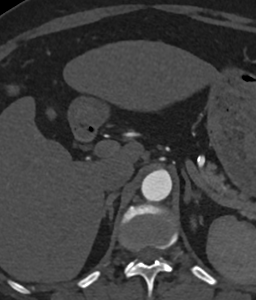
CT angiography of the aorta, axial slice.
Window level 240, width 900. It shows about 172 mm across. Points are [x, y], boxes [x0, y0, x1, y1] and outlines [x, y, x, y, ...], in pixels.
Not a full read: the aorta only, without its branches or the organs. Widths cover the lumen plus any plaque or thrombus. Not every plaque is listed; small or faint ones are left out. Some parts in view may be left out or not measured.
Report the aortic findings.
Aorta: [141, 168, 171, 201]
- finding: unremarkable
- size: 24 x 20 mm
- lumen: near 440 HU